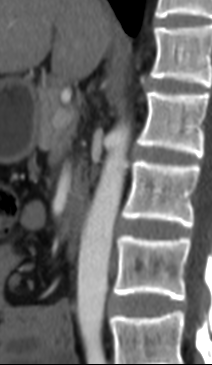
CT angiogram of the abdomen, sagittal view.
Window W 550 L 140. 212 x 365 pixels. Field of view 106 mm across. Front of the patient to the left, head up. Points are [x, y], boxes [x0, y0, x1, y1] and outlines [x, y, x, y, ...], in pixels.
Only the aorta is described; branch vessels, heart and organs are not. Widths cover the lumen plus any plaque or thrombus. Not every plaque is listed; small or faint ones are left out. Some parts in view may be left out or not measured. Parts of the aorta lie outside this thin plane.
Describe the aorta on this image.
Abdominal aorta: outline [118, 128, 126, 130, 125, 167, 122, 169, 118, 204, 110, 236, 106, 289, 98, 328, 99, 349, 87, 349, 78, 312, 80, 246, 83, 231, 111, 152, 105, 140]
- finding: normal
- size: greatest width here about 14 mm